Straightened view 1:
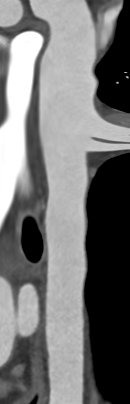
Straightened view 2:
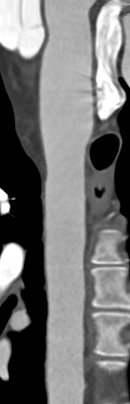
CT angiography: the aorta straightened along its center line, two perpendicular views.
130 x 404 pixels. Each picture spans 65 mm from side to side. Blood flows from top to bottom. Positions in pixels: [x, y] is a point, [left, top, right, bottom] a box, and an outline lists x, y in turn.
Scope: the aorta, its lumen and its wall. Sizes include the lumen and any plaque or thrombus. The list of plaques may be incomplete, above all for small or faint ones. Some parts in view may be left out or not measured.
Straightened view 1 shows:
Aorta from the ascending part to the descending thoracic part outline [29, 0, 83, 0, 96, 33, 79, 34, 95, 39, 92, 103, 105, 122, 94, 138, 103, 150, 84, 153, 81, 403, 50, 403, 46, 337, 50, 191, 39, 94, 41, 61, 51, 28, 33, 12]: unremarkable, greatest width here about 29 mm.
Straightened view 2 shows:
Aorta from the ascending part to the descending thoracic part [40, 0, 95, 403]: normal, greatest width here about 26 mm.
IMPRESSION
Normal aorta here.